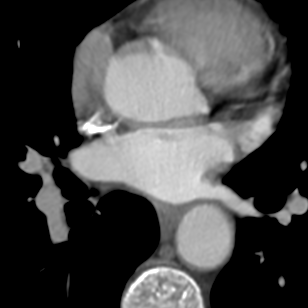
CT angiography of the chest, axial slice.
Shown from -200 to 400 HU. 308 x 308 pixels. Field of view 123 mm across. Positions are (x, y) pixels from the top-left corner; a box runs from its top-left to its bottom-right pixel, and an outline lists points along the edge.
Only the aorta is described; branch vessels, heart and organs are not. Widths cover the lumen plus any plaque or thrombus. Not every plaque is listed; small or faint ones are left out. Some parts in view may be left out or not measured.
Findings:
Proximal ascending aorta outline (128, 43) (152, 43) (169, 57) (184, 62) (189, 67) (196, 92) (203, 99) (203, 107) (199, 111) (162, 121) (143, 121) (115, 111) (99, 89) (98, 62) (107, 51): no dissection or stenosis seen; the true width is hard to judge on this cut, about 30 mm wide, cut at a slant. Contrast-filled lumen: about 240 HU.
Descending aorta outline (198, 206) (211, 206) (228, 230) (225, 254) (214, 264) (193, 263) (179, 249) (180, 227) (184, 218): no aneurysm, dissection or stenosis, measuring 24 by 20 mm. Contrast-filled lumen: near 220 HU.
Impression:
No dissection or stenosis here.